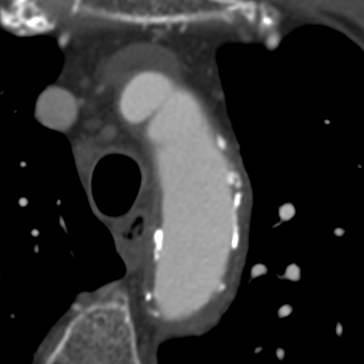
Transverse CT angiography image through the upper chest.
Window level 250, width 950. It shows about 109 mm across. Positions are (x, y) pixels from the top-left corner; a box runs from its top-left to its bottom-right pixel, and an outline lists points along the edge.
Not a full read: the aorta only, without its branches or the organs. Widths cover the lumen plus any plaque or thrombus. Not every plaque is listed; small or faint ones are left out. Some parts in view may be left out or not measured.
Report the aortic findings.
[{"segment": "aortic arch", "location": "(121, 72)-(243, 319)", "finding": "single lumen, without aneurysm or stenosis", "size": "cut lengthwise, about 25 mm wide", "contrast-filled lumen": "near 380 HU", "calcified plaque": "(148, 295); (158, 235); (221, 143); (234, 241); (237, 200)"}]